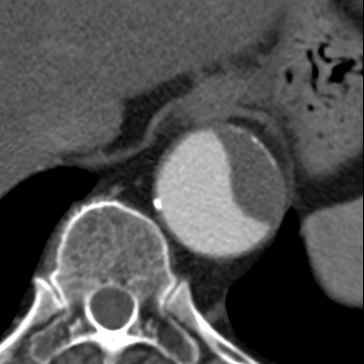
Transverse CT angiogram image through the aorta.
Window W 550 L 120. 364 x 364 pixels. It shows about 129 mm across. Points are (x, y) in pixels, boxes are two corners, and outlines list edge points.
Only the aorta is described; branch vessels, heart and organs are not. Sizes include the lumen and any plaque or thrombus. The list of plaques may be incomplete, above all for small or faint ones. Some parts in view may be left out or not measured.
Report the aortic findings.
Aorta: (154, 129)-(287, 259)
- finding: aneurysmal
- size: about 46 mm across
- contrast-filled lumen: (197, 198), along the right wall
- non-calcified wall material: outline (219, 129) (243, 133) (253, 143) (261, 145) (268, 162) (280, 164) (285, 179) (287, 198) (282, 220) (272, 236) (252, 252) (248, 248) (264, 236) (267, 226) (247, 218) (233, 202) (226, 153) (215, 134), along the left wall, near 30 HU
- wall calcification: (157, 203), along the right wall